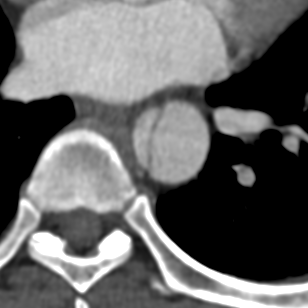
Axial CT angiogram image of the chest.
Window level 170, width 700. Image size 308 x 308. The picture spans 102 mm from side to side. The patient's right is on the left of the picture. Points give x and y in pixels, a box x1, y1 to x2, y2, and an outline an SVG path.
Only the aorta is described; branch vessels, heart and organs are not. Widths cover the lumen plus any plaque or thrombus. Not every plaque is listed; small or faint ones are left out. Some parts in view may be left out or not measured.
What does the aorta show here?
Descending aorta x1=134 y1=104 x2=206 y2=180: dissection, with two lumens, 26 x 24 mm. True lumen: outline M144 114L149 115V121L141 149L136 151L134 141Z, on the right side, near 280 HU. False lumen: outline M168 104L192 106L206 126L204 159L196 171L183 180L157 178L152 173L149 151L145 162L138 159L144 142L150 143L149 139H144L146 130L156 129Z, about 280 HU.